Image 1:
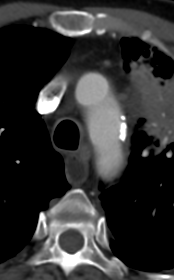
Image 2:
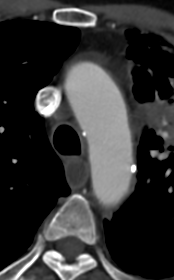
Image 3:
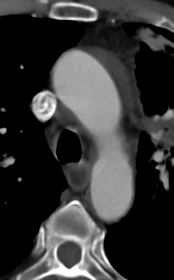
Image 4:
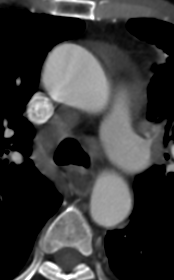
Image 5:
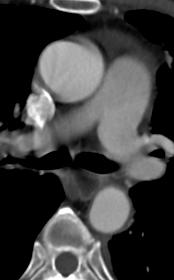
CT angiogram of the aorta, axial stack going downward.
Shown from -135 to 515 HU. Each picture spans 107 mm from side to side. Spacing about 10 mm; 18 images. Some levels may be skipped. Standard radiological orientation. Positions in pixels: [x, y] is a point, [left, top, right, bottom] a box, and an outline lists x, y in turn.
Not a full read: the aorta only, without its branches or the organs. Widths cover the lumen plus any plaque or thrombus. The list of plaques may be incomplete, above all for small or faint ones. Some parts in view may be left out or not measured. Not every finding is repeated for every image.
Image 5. Ascending aorta [40, 42, 103, 101]: slightly wide (borderline), with no dissection or stenosis, diameter about 38 mm. Descending thoracic aorta [90, 188, 128, 232]: single lumen, without aneurysm or stenosis, measuring 28 by 23 mm.
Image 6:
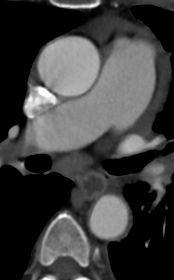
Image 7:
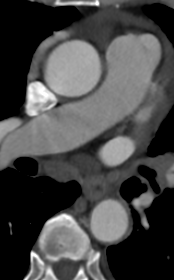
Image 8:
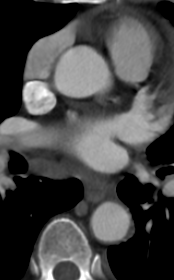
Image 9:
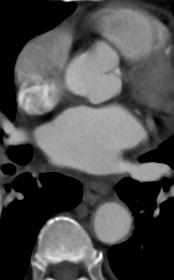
Image 8. Ascending aorta [55, 45, 104, 95]: single lumen, without aneurysm or stenosis, about 32 mm across. Descending thoracic aorta [92, 203, 129, 240]: single lumen, without aneurysm or stenosis, about 23 mm across.
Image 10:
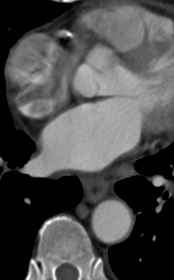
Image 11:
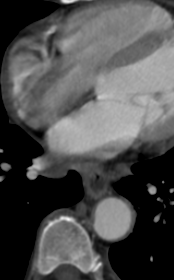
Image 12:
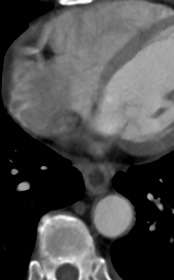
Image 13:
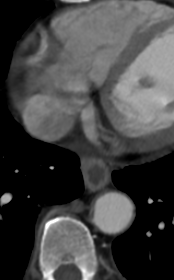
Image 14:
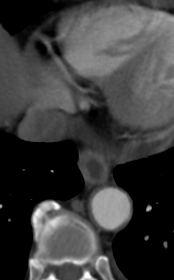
Image 11. Descending thoracic aorta [94, 198, 130, 238]: no aneurysm, dissection or stenosis, about 24 mm across.
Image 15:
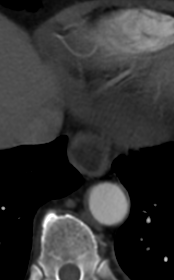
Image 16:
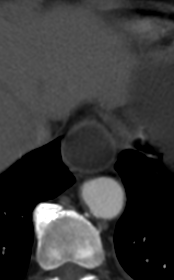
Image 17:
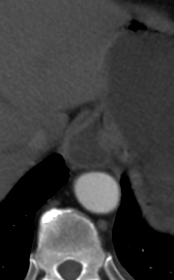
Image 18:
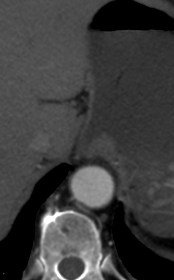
Image 17. Aorta [76, 173, 117, 212]: not aneurysmal, dissected or narrowed, measuring 28 by 24 mm.
Impression:
Borderline calibre of the ascending aorta, seen from images 4 to 7. No dissection or stenosis on these images. Atherosclerosis, with calcified and non-calcified wall material.